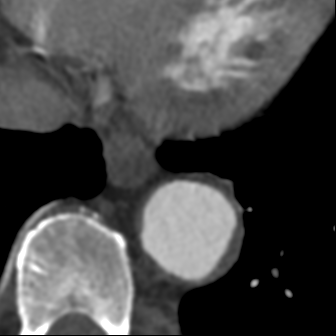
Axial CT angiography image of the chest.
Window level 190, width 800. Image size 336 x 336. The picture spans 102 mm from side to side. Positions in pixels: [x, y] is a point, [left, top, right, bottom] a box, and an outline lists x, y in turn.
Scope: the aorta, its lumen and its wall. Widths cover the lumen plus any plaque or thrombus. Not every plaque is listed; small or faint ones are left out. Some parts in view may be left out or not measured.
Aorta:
Descending aorta outline [173, 182, 209, 186, 234, 211, 234, 228, 225, 251, 202, 278, 183, 278, 167, 271, 142, 244, 144, 209, 163, 186]: no aneurysm, dissection or stenosis, measuring 30 by 28 mm. Lumen: near 370 HU.
Summary:
No aneurysm, dissection or stenosis here.